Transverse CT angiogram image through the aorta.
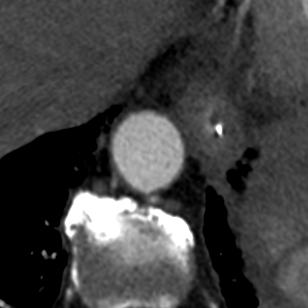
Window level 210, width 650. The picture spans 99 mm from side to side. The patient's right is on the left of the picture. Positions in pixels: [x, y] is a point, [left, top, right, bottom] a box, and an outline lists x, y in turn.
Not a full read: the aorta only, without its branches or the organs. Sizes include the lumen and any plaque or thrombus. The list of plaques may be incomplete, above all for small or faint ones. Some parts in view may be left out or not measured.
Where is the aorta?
Outline [133, 114, 153, 114, 167, 119, 181, 142, 181, 163, 177, 171, 162, 186, 152, 190, 133, 186, 114, 159, 114, 137].
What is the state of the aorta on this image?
Not aneurysmal, dissected or narrowed.
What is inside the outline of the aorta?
Patent lumen: about 310 HU.
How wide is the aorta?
About 23 mm across.